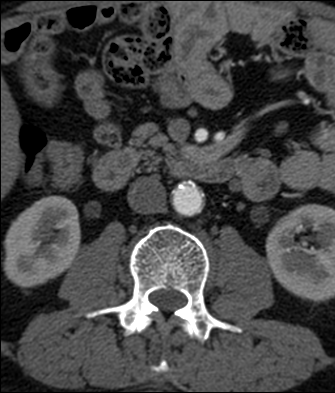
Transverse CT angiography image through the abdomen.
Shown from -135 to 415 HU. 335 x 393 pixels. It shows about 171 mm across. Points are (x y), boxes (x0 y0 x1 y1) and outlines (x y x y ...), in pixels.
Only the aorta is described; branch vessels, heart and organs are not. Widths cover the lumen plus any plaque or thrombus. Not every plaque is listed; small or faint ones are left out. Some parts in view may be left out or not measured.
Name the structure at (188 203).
Contrast-filled lumen of the abdominal aorta.
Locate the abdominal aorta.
(173 181 201 214).
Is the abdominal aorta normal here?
Not aneurysmal, dissected or narrowed.
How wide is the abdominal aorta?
Short axis about 14 mm (oblique cut).
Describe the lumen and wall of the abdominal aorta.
Contrast-filled lumen: about 270 HU. Calcified plaque: (180 186), along the anterior wall; (190 182), on the anterior side.